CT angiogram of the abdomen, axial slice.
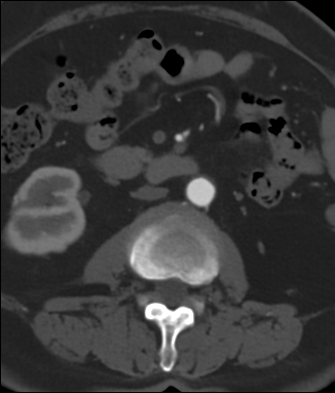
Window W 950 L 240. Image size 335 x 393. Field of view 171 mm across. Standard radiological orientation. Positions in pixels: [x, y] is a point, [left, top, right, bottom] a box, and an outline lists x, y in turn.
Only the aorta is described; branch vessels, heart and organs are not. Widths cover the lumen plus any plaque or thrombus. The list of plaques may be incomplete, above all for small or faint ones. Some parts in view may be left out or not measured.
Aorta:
Abdominal aorta [186, 177, 214, 206]: single lumen, without aneurysm or stenosis, 15 x 15 mm. Contrast-filled lumen: near 490 HU.
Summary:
No aneurysm, dissection or stenosis here.